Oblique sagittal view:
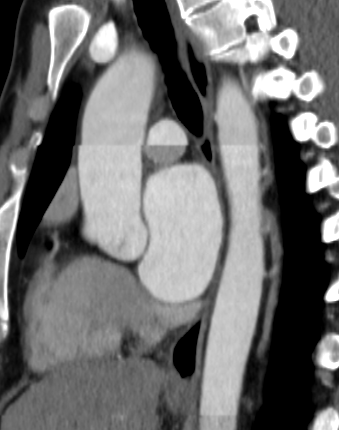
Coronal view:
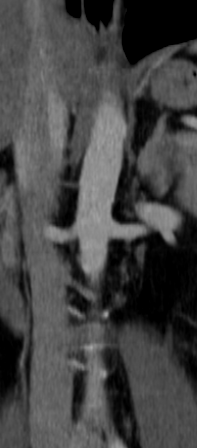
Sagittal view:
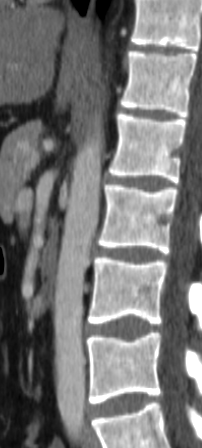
CT of the aorta, lengthwise reformats of the chest and abdomen.
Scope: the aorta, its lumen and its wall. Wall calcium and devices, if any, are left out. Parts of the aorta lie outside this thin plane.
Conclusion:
Contrast-enhanced, arterial phase. Attenuation in the aorta is near 220 HU. Normal aorta of an adult under 30.